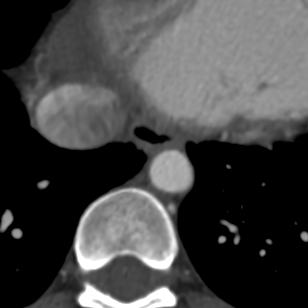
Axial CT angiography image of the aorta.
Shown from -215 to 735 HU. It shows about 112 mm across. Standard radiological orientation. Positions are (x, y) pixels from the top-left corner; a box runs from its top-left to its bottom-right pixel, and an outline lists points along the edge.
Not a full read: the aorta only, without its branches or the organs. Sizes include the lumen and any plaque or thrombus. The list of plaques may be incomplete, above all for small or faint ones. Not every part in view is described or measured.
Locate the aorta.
Outline (164, 151) (179, 151) (190, 166) (190, 183) (181, 191) (164, 191) (151, 180) (151, 164).
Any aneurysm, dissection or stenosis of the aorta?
Normal.
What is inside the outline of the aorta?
Contrast-filled lumen: about 410 HU.
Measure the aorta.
16 x 14 mm.